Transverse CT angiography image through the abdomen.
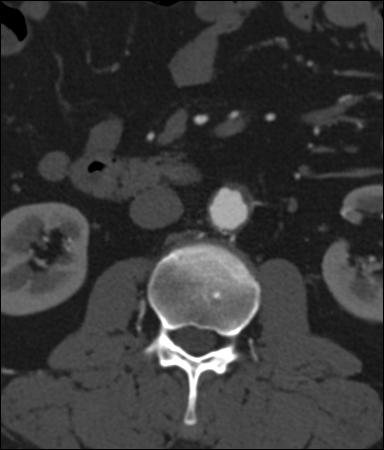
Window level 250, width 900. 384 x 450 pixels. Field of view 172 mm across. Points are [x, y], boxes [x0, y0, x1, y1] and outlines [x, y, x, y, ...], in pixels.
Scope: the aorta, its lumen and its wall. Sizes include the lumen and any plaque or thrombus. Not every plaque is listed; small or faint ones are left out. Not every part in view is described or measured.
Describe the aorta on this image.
Abdominal aorta [207, 183, 252, 236]: not aneurysmal, dissected or narrowed, measuring 25 by 20 mm. Patent lumen: outline [223, 188, 238, 191, 246, 205, 245, 219, 233, 228, 219, 228, 210, 215, 210, 206], about 400 HU. Non-calcified plaque or thrombus: [211, 195], on the right anterior side; outline [209, 222, 220, 230, 232, 230, 239, 225, 242, 225, 242, 228, 234, 236, 222, 236, 209, 227], along the posterior wall; outline [226, 183, 242, 183, 249, 190, 252, 196, 251, 215, 248, 215, 248, 206, 240, 192, 237, 189, 229, 189], along the left anterior wall.